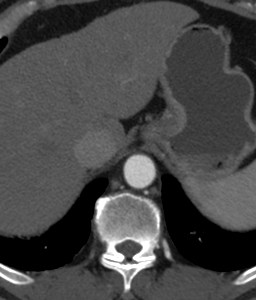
Axial CT angiogram image of the aorta.
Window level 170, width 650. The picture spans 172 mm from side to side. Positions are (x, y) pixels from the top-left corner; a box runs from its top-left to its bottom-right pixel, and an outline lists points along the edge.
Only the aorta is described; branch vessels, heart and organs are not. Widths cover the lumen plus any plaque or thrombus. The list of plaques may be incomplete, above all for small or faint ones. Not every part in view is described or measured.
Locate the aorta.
(125, 156)-(153, 186).
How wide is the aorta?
Measuring 21 by 19 mm.
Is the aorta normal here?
Single lumen, without aneurysm or stenosis.
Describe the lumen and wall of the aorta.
Lumen: near 330 HU.